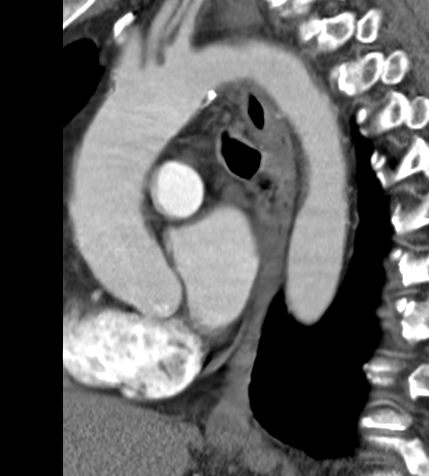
CT angiography, oblique sagittal view along the aortic arch.
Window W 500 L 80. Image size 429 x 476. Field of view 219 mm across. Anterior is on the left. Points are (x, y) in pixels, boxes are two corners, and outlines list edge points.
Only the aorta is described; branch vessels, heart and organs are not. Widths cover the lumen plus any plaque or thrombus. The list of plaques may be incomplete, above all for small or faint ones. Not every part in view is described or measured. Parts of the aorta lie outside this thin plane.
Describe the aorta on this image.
Aorta from the ascending part to the descending thoracic part: (69, 40)-(349, 323)
- finding: mildly dilated in the ascending part
- size: greatest width here about 40 mm
- non-calcified plaque or thrombus: (145, 55); (304, 177)
- calcified plaque: (212, 94)